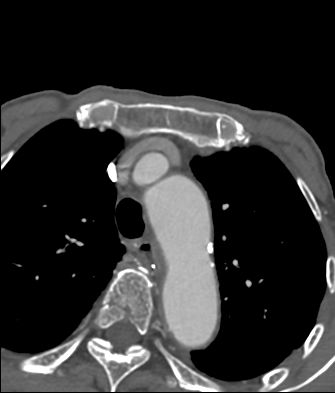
Axial CT angiography image of the upper chest.
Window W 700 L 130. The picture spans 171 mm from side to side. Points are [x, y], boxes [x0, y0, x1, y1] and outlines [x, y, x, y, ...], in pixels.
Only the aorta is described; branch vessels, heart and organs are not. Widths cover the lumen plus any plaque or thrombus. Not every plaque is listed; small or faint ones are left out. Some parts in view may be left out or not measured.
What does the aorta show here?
Aortic arch: [145, 176, 215, 345]
- finding: no aneurysm, dissection or stenosis
- size: seen along its length, about 29 mm in width
- wall calcification: [210, 248]; [212, 264]